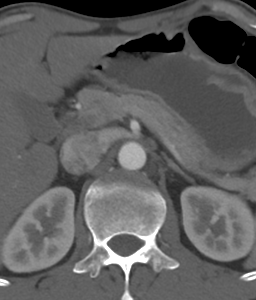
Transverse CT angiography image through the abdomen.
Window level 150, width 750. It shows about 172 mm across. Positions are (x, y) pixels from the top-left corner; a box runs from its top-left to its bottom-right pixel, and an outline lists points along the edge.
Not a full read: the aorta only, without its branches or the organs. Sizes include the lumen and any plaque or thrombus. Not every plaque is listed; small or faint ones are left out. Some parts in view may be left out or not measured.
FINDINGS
Abdominal aorta (119, 142)-(145, 169): unremarkable, measuring 19 by 18 mm.
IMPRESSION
Normal aorta here.